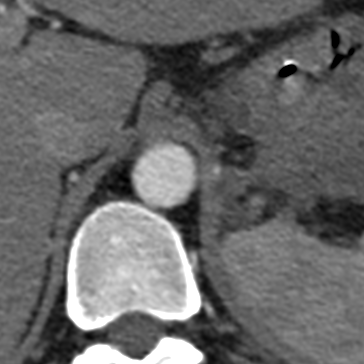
Transverse CT angiogram image through the aorta.
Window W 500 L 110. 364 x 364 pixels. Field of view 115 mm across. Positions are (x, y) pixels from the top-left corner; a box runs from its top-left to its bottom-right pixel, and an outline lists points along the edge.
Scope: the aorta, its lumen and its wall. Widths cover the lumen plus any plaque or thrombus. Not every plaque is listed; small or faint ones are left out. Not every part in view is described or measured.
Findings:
Aorta outline (155, 146) (179, 146) (192, 159) (192, 187) (173, 204) (150, 204) (135, 187) (135, 166): unremarkable, about 19 mm across.
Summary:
Normal aorta here.